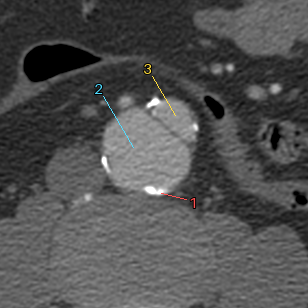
Axial CT angiography image of the abdomen.
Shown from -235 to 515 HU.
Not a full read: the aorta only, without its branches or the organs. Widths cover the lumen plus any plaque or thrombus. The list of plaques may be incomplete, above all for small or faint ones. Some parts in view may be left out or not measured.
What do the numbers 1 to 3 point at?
1. Wall calcification in the abdominal aorta.
2. False lumen of the abdominal aorta.
3. True lumen of the abdominal aorta.
Dissection of the abdominal aorta. Aortic wall calcification.